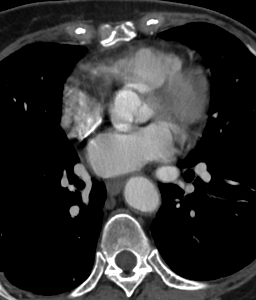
Transverse CT angiography image through the chest.
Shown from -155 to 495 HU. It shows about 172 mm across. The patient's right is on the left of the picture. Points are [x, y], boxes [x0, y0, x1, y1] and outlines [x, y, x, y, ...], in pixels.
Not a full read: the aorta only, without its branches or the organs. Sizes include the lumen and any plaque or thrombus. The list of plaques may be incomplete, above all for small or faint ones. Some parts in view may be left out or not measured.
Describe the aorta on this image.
Descending aorta: [125, 177, 158, 211]
- finding: not aneurysmal, dissected or narrowed
- size: about 20 mm wide, cut at a slant
- lumen: near 280 HU